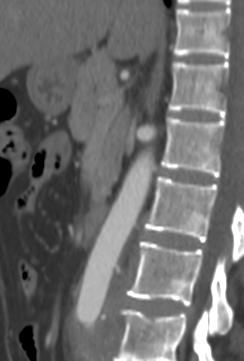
CT angiography of the abdomen, sagittal view.
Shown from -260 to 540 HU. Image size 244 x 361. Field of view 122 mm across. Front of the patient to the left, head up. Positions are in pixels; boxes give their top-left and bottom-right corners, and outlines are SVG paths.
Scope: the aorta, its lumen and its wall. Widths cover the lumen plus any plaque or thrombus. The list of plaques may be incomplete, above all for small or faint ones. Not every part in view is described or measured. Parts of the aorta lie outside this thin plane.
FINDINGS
Abdominal aorta outline M142 153H149L153 167L144 199L111 272L103 304L96 319L78 321L76 307L88 260L130 170Z: unremarkable, up to about 13 mm wide on this picture.
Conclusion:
Normal aorta here.